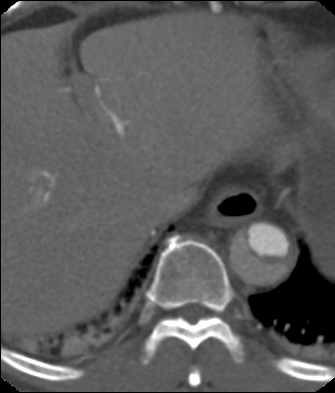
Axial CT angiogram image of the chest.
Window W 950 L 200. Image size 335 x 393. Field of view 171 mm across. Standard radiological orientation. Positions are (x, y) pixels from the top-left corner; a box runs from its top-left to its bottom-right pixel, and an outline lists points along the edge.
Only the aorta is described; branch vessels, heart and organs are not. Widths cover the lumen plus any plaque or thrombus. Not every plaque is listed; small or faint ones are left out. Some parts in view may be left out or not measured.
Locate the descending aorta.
Outline (253, 221) (268, 221) (278, 225) (289, 236) (292, 245) (292, 261) (289, 270) (278, 281) (268, 285) (253, 285) (244, 281) (233, 270) (229, 261) (229, 245) (233, 236) (244, 225).
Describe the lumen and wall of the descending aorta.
True lumen: outline (261, 221) (269, 225) (273, 224) (285, 234) (289, 242) (285, 257) (266, 256) (263, 258) (252, 249) (246, 250) (245, 247) (249, 245) (244, 243) (244, 239) (248, 237) (245, 231) (251, 224), on the left anterior side, near 380 HU. False lumen: outline (239, 230) (243, 234) (243, 247) (258, 263) (283, 262) (292, 259) (289, 270) (278, 281) (268, 285) (253, 285) (244, 281) (233, 270) (229, 261) (229, 245), along the right posterior wall, near 160 HU.
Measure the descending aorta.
About 33 mm across.
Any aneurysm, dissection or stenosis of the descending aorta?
Dissection.